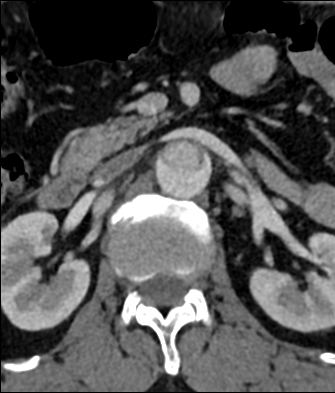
Transverse CT angiogram image through the aorta.
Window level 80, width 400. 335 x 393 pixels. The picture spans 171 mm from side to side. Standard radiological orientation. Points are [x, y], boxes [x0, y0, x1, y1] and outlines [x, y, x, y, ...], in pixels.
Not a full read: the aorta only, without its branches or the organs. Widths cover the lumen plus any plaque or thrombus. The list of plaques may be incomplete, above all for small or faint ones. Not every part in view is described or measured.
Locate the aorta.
Outline [178, 143, 192, 145, 198, 151, 205, 152, 210, 160, 210, 173, 205, 186, 188, 199, 177, 199, 172, 194, 165, 193, 157, 178, 156, 161, 170, 144].
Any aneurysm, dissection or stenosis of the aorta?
Dissected, with a true and a false lumen.
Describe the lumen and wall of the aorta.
True lumen: outline [178, 143, 188, 143, 197, 150, 196, 167, 188, 168, 186, 165, 174, 168, 168, 163, 164, 153, 169, 150, 171, 144, 175, 146], on the anterior side, near 140 HU. False lumen: [184, 183], on the posterior side, near 160 HU.
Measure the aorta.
Diameter about 28 mm.